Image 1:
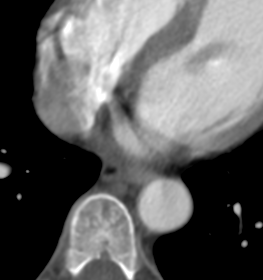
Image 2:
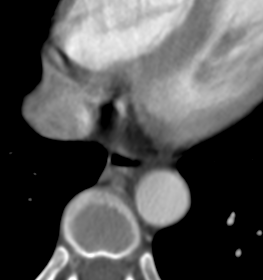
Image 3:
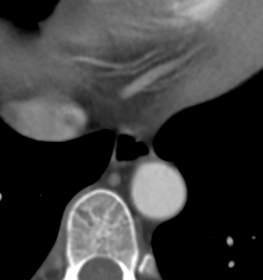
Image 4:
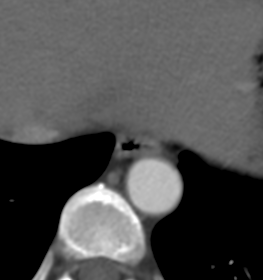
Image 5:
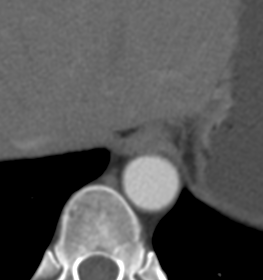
CT angiography of the aorta, axial stack going downward.
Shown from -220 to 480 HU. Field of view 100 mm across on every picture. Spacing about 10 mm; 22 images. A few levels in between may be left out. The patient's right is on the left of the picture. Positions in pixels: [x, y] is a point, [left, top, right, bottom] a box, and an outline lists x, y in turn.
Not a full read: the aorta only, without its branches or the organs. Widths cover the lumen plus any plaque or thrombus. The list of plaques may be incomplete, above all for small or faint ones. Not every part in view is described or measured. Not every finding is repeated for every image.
Image 4. Descending thoracic aorta outline [145, 158, 164, 162, 180, 180, 178, 198, 162, 212, 146, 212, 130, 198, 128, 176, 131, 168]: unremarkable, diameter about 21 mm.
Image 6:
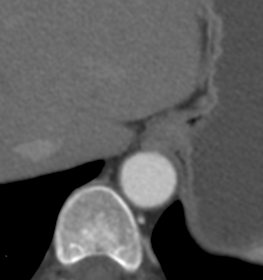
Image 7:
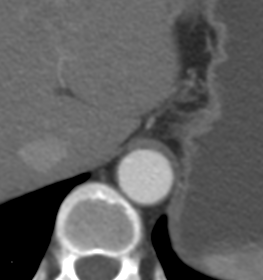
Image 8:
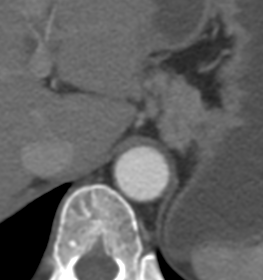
Image 8. Aorta outline [133, 148, 155, 150, 167, 166, 166, 185, 153, 198, 139, 200, 128, 196, 117, 183, 117, 161]: unremarkable, measuring 20 by 20 mm.
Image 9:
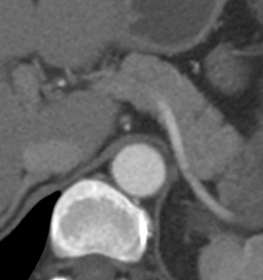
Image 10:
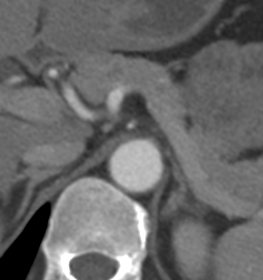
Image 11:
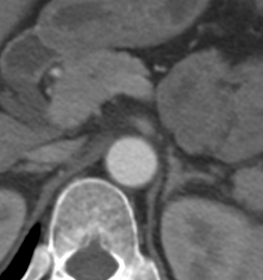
Image 9. Aorta outline [134, 144, 146, 144, 164, 164, 164, 180, 148, 194, 128, 193, 119, 185, 112, 171, 112, 162, 117, 154]: unremarkable, diameter about 20 mm.
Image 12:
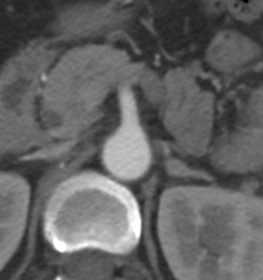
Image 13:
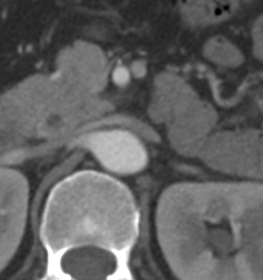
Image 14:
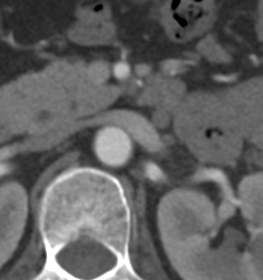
Image 13. Abdominal aorta outline [113, 130, 126, 130, 139, 141, 145, 151, 145, 164, 141, 168, 133, 172, 109, 170, 87, 146, 87, 136, 91, 132]: normal, short axis about 15 mm (oblique cut).
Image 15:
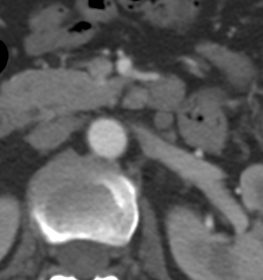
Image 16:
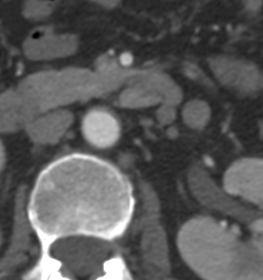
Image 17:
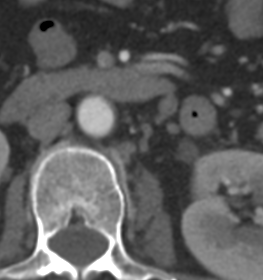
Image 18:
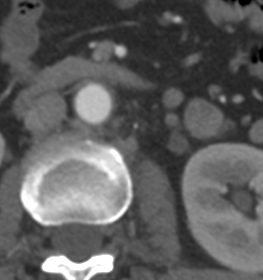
Image 17. Abdominal aorta outline [89, 97, 100, 97, 111, 109, 113, 122, 102, 135, 88, 133, 80, 125, 79, 107]: normal, measuring 15 by 13 mm.
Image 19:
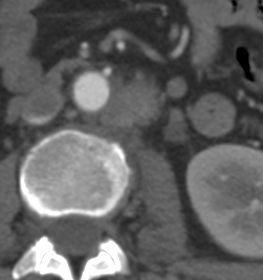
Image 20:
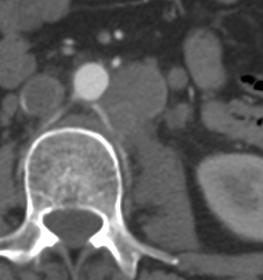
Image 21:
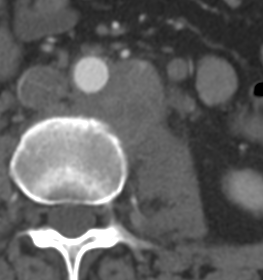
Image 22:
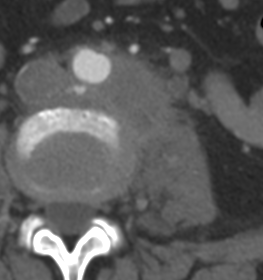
Image 22. Abdominal aorta outline [81, 49, 91, 49, 109, 60, 109, 73, 104, 80, 88, 82, 75, 74, 73, 57]: normal, measuring 15 by 12 mm.
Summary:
Normal aorta on these images.